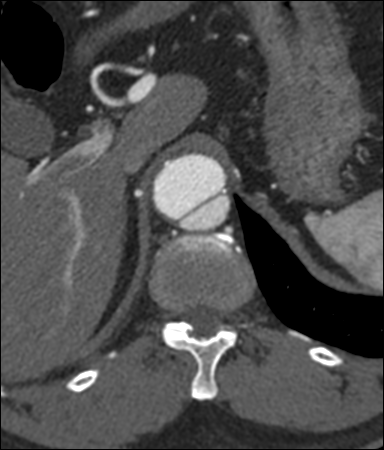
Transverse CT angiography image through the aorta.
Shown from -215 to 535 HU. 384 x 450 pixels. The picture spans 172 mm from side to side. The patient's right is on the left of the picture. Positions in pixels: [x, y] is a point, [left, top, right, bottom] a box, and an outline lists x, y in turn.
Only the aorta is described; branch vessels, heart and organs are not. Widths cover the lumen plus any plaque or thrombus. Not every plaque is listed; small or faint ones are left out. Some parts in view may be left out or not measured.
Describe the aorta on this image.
Aorta [153, 153, 228, 236]: dissected, with a true and a false lumen, measuring 38 by 33 mm. True lumen: [211, 214], on the left posterior side. False lumen: [186, 184], along the right anterior wall, near 390 HU.